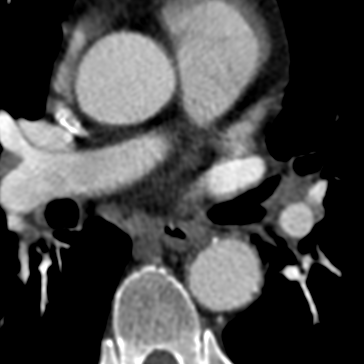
Axial CT angiography image of the chest.
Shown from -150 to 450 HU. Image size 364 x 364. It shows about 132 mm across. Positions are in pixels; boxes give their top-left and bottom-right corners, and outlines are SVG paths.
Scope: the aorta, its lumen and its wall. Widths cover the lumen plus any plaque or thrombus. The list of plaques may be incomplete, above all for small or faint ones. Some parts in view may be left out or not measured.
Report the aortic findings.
Proximal ascending aorta: x1=71 y1=32 x2=173 y2=123
- finding: borderline in width, below aneurysm size; no dissection or stenosis
- size: measuring 38 by 33 mm
Descending aorta: x1=191 y1=240 x2=259 y2=307
- finding: single lumen, without aneurysm or stenosis
- size: measuring 26 by 25 mm